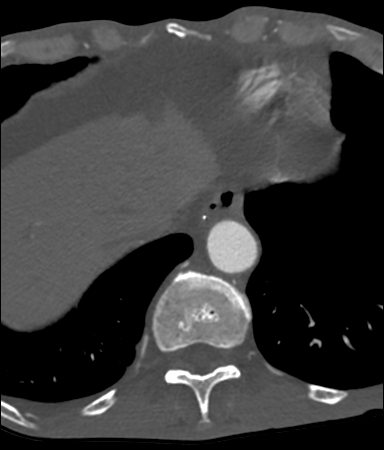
CT angiogram of the aorta, axial slice.
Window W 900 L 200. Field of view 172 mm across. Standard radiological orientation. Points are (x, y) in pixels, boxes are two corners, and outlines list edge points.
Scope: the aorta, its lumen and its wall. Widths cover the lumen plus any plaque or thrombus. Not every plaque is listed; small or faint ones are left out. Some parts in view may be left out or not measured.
FINDINGS
Aorta (207, 222)-(255, 272): not aneurysmal, dissected or narrowed, diameter about 22 mm. Patent lumen: near 430 HU.
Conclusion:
No aneurysm, dissection or stenosis here.